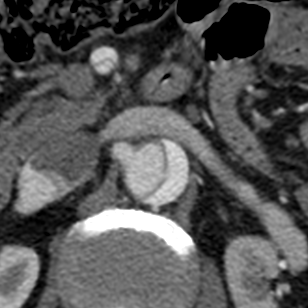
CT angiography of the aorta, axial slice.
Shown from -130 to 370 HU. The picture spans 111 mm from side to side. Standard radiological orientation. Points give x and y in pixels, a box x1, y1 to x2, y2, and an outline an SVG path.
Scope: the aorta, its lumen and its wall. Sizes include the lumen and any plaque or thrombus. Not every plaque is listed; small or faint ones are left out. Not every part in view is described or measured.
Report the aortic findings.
[{"segment": "aorta", "location": "x1=123 y1=139 x2=187 y2=205", "finding": "dissection", "size": "23 x 23 mm", "true lumen": "outline M146 144L159 147L163 167L161 179L154 188L140 195L127 182L123 155L128 150L139 152Z, on the right side", "false lumen": "outline M166 141L174 143L184 153L187 181L170 201L154 205L148 198L166 180L163 176L168 167Z, along the left wall, about 260 HU"}]